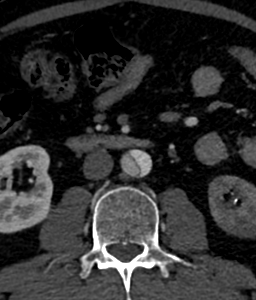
Transverse CT angiography image through the abdomen.
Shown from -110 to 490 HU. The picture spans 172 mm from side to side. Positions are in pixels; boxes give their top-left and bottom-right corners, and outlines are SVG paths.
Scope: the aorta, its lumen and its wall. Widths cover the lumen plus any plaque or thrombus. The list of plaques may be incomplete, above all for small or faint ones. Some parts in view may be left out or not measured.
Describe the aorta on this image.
Abdominal aorta x1=122 y1=150 x2=151 y2=175: dissection, with two lumens, 20 x 17 mm. True lumen: outline M126 155L134 162V165L140 171L142 169L148 172L144 175H141L140 171L135 174L127 173L122 166V159Z, on the right posterior side, about 190 HU. False lumen: outline M132 150L142 151L149 156L151 165L148 171L140 168L134 157L130 154Z, along the left anterior wall, near 280 HU.